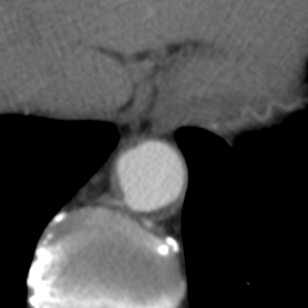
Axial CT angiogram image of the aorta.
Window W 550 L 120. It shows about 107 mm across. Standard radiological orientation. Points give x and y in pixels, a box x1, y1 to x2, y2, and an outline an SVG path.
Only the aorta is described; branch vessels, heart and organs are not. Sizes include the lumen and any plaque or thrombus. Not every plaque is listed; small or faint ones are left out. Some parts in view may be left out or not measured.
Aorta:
Aorta outline M148 141L167 144L177 154L183 168V191L179 201L167 213L158 216L129 213L117 201L113 191V172L119 158Z: not aneurysmal, dissected or narrowed, measuring 27 by 25 mm. Lumen: near 250 HU. Non-calcified wall material: (x=119, y=195), on the right side; (x=161, y=211), on the left posterior side.
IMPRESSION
No aneurysm, dissection or stenosis here. Atherosclerosis, with non-calcified plaque or thrombus.